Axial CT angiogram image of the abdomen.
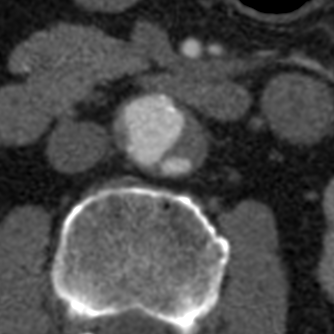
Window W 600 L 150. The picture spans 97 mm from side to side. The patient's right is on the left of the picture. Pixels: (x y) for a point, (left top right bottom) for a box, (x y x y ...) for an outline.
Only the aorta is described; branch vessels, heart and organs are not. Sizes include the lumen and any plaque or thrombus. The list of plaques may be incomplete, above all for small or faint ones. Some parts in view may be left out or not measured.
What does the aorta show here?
Abdominal aorta outline (154 92 171 92 178 107 199 125 203 134 199 161 182 174 164 174 131 158 114 138 114 121 119 111 127 103): dissection, with two lumens, 28 x 22 mm. True lumen: (150 127), on the right anterior side, near 250 HU. False lumen: outline (172 159 187 159 189 167 185 171 163 171), on the left posterior side, near 230 HU. Non-calcified wall material: outline (119 114 123 115 128 137 123 147 114 138 114 121), on the right side; outline (185 116 191 117 203 134 203 153 194 166 187 158 162 156 181 134), on the left side.